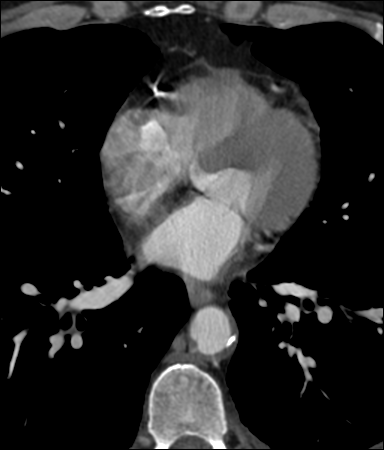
CT angiography of the chest, axial slice.
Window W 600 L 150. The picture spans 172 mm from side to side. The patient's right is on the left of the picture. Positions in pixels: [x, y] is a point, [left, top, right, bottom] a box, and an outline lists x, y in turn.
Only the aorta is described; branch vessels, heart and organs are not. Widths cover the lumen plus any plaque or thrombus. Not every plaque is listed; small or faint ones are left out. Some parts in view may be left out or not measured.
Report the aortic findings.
Descending thoracic aorta outline [207, 308, 227, 311, 236, 323, 236, 351, 229, 357, 215, 362, 201, 360, 185, 340, 185, 330, 195, 321, 197, 315]: not aneurysmal, dissected or narrowed, diameter about 24 mm. Lumen: outline [207, 308, 222, 312, 227, 320, 230, 336, 225, 346, 213, 353, 201, 351, 198, 341, 192, 336, 192, 327, 195, 326, 197, 315], about 260 HU. Non-calcified wall material: outline [188, 327, 191, 327, 191, 336, 197, 341, 197, 348, 202, 353, 213, 354, 225, 348, 234, 350, 234, 353, 225, 359, 204, 362, 185, 340, 185, 330], on the right posterior side; [232, 324], on the left anterior side. Calcified plaque: [232, 339], along the left wall.